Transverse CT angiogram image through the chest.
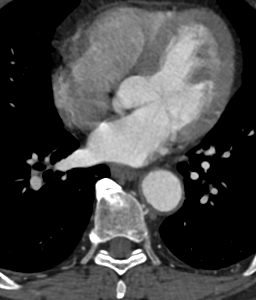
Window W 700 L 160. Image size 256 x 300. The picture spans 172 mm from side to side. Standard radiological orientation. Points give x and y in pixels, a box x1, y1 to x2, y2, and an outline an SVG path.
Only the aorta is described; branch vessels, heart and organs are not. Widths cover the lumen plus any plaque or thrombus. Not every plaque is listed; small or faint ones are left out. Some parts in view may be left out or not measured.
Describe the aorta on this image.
Descending aorta x1=139 y1=166 x2=185 y2=213: mild dilatation, 33 x 30 mm. Lumen: (x=162, y=190).